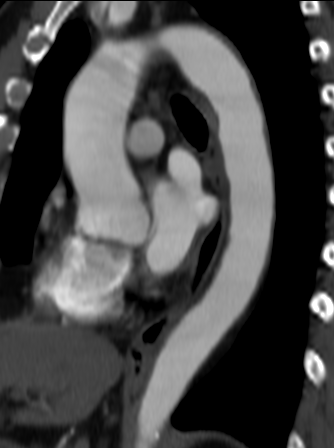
CT angiography, oblique sagittal view along the aortic arch.
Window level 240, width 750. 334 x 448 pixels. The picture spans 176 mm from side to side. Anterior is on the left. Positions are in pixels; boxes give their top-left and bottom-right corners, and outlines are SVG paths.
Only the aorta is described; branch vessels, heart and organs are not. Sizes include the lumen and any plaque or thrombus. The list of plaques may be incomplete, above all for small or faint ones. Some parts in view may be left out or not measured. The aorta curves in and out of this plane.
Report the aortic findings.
Aorta from the ascending part to the descending thoracic part: x1=65 y1=26 x2=275 y2=447
- finding: single lumen, without aneurysm or stenosis
- size: greatest width here about 31 mm
- non-calcified wall material: (x=216, y=115); (x=224, y=41); (x=265, y=133)